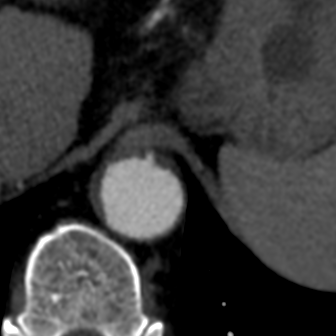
CT angiography of the aorta, axial slice.
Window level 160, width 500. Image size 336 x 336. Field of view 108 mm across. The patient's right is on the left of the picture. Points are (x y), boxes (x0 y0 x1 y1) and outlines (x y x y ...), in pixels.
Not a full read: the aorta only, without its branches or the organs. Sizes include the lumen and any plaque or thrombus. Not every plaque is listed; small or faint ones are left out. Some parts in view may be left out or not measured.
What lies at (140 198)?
Contrast-filled lumen of the aorta.
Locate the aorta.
Outline (125 158 150 158 180 184 180 211 173 224 159 234 128 236 112 228 105 219 101 182 105 172).
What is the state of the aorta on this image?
No aneurysm, dissection or stenosis.
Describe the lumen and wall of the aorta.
Contrast-filled lumen: near 240 HU.
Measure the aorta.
Measuring 27 by 25 mm.